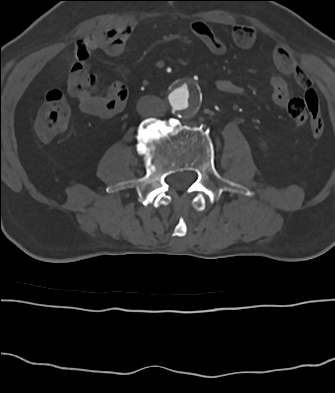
CT angiography of the abdomen, axial slice.
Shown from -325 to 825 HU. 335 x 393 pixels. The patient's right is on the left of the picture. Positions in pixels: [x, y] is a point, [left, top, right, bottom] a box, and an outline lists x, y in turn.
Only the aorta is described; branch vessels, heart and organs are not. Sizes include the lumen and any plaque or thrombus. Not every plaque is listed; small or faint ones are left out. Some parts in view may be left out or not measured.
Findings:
Abdominal aorta [165, 77, 199, 117]: narrowed lumen (stenosis). Lumen: [178, 98], on the right side, taking 35% of the vessel's area, near 500 HU. Non-calcified wall material: outline [185, 77, 194, 84, 193, 87, 197, 93, 198, 106, 195, 112, 187, 117, 184, 117, 180, 112, 176, 111, 181, 109, 184, 111, 190, 104, 190, 92, 187, 88, 186, 81, 185, 80, 182, 83, 180, 81], on the left side, near 40 HU. Wall calcification: [179, 116], along the posterior wall.
Conclusion:
Stenosis of the abdominal aorta. Calcified plaque.